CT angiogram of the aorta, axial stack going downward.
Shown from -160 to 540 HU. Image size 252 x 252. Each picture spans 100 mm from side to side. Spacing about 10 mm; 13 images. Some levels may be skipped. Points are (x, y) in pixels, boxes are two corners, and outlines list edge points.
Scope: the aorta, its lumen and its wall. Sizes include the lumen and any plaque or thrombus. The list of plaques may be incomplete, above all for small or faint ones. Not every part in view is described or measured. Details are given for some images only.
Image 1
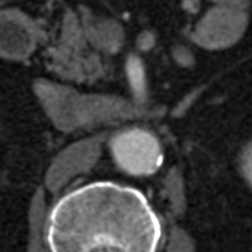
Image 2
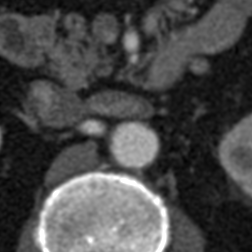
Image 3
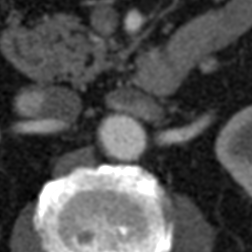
Image 1. Aorta outline (126, 130) (145, 130) (159, 144) (162, 163) (152, 173) (133, 175) (121, 168) (114, 159) (112, 139): not aneurysmal, dissected or narrowed, 21 x 18 mm. Calcified plaque: (159, 161), along the left wall.
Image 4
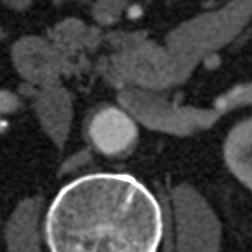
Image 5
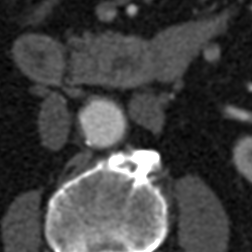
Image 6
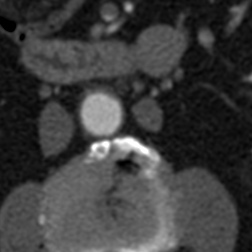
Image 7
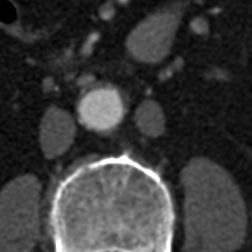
Image 7. Abdominal aorta outline (97, 83) (113, 85) (123, 98) (122, 117) (115, 126) (108, 129) (88, 128) (80, 120) (80, 92): single lumen, without aneurysm or stenosis, measuring 19 by 18 mm.
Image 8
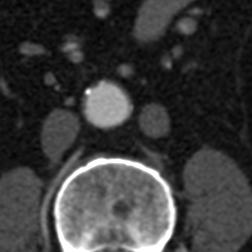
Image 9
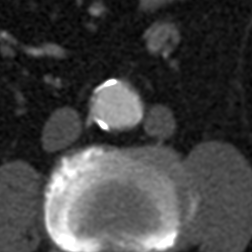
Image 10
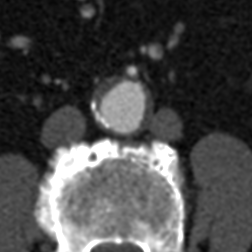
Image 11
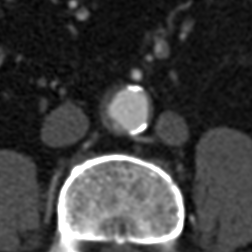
Image 9. Abdominal aorta outline (107, 80) (121, 81) (139, 97) (142, 117) (133, 126) (104, 129) (91, 116) (94, 90): no aneurysm, dissection or stenosis, measuring 21 by 19 mm. Calcified plaque: (103, 125), along the right posterior wall; (110, 82), along the anterior wall.
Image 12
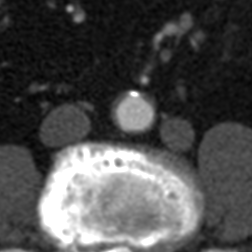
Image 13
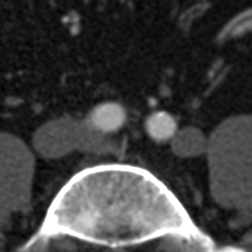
Image 12. Abdominal aorta outline (128, 91) (143, 93) (154, 107) (152, 122) (138, 133) (125, 133) (112, 117) (114, 102): not aneurysmal, dissected or narrowed, 17 x 17 mm. Lumen: (134, 114). Calcified plaque: (134, 94), on the anterior side.
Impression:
No aneurysm, dissection or stenosis on these images. Atherosclerosis, with calcified plaque and non-calcified plaque or thrombus.